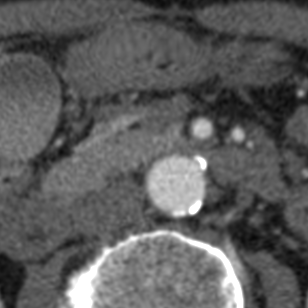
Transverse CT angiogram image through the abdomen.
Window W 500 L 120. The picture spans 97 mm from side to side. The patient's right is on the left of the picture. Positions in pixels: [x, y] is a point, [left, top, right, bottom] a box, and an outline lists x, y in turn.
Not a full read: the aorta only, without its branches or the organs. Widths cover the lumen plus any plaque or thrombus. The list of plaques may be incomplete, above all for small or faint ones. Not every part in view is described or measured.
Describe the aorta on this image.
Abdominal aorta: outline [169, 151, 186, 151, 208, 161, 210, 193, 195, 214, 169, 217, 158, 212, 147, 199, 147, 169, 158, 156]
- finding: single lumen, without aneurysm or stenosis
- size: 22 x 21 mm
- lumen: outline [171, 156, 184, 156, 199, 166, 199, 175, 204, 178, 204, 196, 195, 197, 188, 204, 183, 202, 182, 208, 164, 210, 153, 203, 147, 191, 147, 177, 156, 162], about 240 HU
- wall calcification: [193, 209], along the left posterior wall; [203, 163], along the left anterior wall